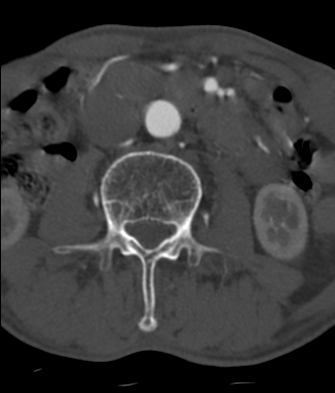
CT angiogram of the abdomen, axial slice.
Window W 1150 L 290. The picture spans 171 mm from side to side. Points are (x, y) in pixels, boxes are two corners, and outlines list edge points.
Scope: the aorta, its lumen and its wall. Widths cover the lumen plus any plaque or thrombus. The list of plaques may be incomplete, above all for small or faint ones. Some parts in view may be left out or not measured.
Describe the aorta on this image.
Abdominal aorta (145, 101)-(180, 137): no aneurysm, dissection or stenosis, 20 x 18 mm.